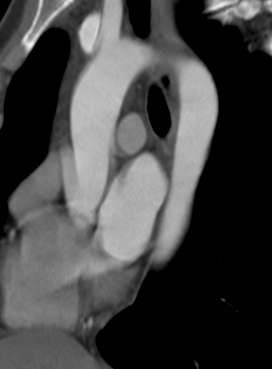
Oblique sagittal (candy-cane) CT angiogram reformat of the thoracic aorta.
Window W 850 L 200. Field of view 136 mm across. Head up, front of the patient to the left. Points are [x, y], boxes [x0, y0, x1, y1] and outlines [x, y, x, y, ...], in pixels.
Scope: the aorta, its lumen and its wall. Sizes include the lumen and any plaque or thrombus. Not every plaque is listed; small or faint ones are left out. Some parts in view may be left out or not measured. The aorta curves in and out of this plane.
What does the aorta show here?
Aorta from the ascending part to the arch outline [108, 38, 117, 38, 125, 45, 140, 45, 145, 51, 145, 63, 133, 73, 121, 96, 112, 125, 108, 176, 101, 194, 93, 194, 77, 189, 78, 180, 69, 176, 68, 170, 75, 169, 69, 106, 82, 78, 101, 51, 103, 40]: normal, greatest width here about 23 mm.
Descending thoracic aorta outline [190, 62, 200, 65, 210, 77, 215, 91, 216, 116, 191, 193, 186, 221, 172, 251, 160, 261, 157, 260, 160, 246, 157, 241, 173, 183, 180, 118, 180, 66]: normal, up to about 18 mm wide on this picture.